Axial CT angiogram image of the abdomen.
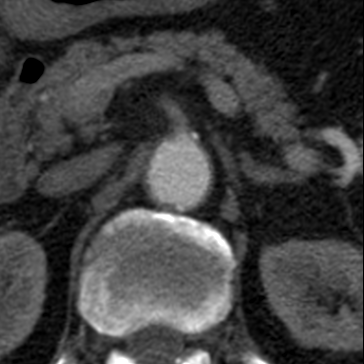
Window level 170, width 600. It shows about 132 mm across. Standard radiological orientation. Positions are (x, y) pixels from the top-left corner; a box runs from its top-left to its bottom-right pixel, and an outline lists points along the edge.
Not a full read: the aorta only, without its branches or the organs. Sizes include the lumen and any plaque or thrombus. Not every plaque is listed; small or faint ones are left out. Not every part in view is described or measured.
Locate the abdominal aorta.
(150, 140)-(208, 207).
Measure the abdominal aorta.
Measuring 25 by 21 mm.
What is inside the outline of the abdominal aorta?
Patent lumen: about 240 HU.
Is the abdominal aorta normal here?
Single lumen, without aneurysm or stenosis.